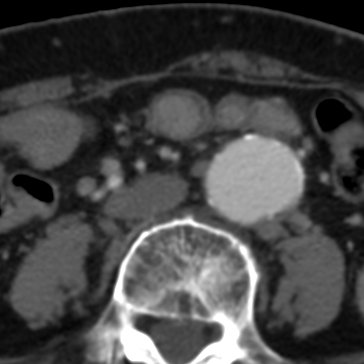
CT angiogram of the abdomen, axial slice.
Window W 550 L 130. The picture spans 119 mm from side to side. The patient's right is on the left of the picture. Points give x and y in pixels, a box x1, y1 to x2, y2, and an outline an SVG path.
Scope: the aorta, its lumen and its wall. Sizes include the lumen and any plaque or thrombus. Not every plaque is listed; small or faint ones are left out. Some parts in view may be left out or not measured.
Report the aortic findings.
Abdominal aorta x1=208 y1=135 x2=302 y2=223: aneurysm, diameter about 30 mm.